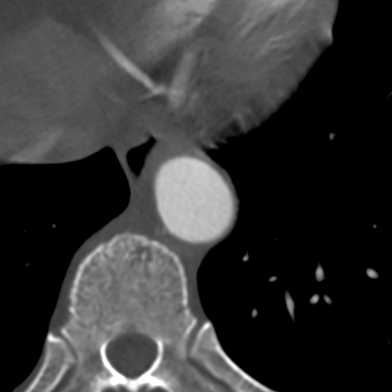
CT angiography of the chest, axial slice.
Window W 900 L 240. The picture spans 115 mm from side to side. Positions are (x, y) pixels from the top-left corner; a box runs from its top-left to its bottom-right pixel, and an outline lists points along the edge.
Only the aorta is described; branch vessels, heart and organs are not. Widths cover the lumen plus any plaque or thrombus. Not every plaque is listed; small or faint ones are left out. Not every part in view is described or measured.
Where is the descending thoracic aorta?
Outline (176, 157) (202, 159) (221, 176) (230, 192) (230, 222) (216, 238) (179, 238) (158, 211) (155, 176) (165, 162).
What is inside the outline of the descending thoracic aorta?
Patent lumen: about 460 HU.
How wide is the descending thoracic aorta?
About 21 mm wide, cut at a slant.
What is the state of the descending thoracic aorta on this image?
Not aneurysmal, dissected or narrowed.